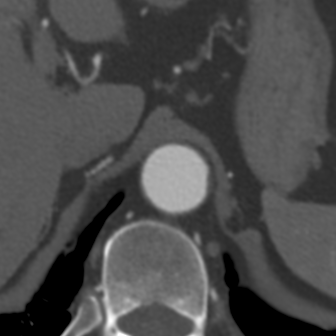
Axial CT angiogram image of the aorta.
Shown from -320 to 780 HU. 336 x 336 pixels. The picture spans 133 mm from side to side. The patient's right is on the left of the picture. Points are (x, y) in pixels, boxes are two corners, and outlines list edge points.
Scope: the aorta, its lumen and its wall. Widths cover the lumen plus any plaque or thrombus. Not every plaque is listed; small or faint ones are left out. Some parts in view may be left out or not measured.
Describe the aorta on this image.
Aorta (141, 144)-(210, 213): single lumen, without aneurysm or stenosis, about 28 mm across.